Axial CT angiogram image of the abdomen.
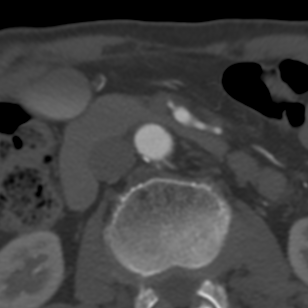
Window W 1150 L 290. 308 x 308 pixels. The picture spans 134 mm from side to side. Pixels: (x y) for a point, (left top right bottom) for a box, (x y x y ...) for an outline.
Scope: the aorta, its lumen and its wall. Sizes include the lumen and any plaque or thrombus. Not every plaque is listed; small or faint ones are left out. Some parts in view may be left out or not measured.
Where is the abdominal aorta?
Outline (145 124 158 124 170 136 170 149 160 160 144 162 134 144 136 132).
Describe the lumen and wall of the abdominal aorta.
Contrast-filled lumen: about 430 HU.
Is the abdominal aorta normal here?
Single lumen, without aneurysm or stenosis.
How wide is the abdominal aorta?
About 16 mm across.